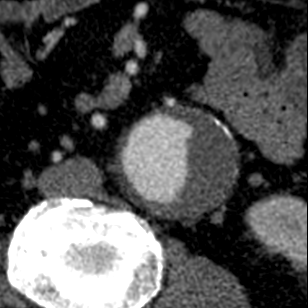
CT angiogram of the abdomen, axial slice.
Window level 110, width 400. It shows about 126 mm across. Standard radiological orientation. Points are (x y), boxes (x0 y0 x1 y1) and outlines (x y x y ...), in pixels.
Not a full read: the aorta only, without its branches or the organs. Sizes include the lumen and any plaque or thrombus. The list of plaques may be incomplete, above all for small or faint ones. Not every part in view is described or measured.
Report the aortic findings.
Abdominal aorta: (119 103 238 219)
- finding: aneurysmal dilatation
- size: measuring 49 by 46 mm
- contrast-filled lumen: outline (155 114 166 114 193 129 191 137 186 139 188 170 185 183 178 193 175 192 177 199 167 204 143 198 132 186 133 183 129 182 122 163 122 152 130 132 145 117 148 119), on the right side, about 190 HU
- non-calcified wall material: (213 166), on the left side, near 30 HU